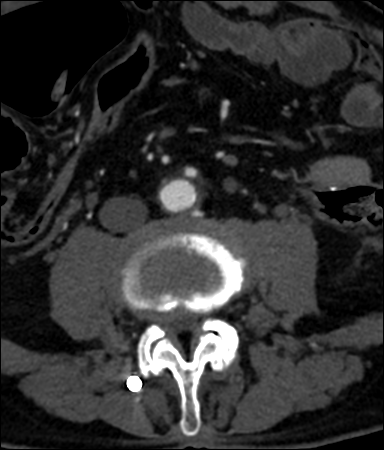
CT angiogram of the abdomen, axial slice.
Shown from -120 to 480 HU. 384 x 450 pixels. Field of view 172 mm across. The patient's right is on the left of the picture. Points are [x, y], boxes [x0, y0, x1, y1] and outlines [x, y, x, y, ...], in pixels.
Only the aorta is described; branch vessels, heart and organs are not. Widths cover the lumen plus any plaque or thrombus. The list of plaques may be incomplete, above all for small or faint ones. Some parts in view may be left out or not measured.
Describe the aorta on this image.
Abdominal aorta [153, 170, 201, 218]: thickened wall, lumen only mildly narrowed, measuring 22 by 21 mm. Lumen: [178, 195], 45% of the cross-section, about 300 HU. Non-calcified plaque or thrombus: [172, 176], around most of the circumference.